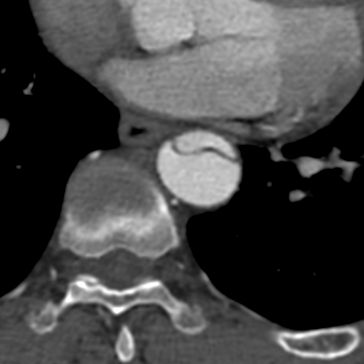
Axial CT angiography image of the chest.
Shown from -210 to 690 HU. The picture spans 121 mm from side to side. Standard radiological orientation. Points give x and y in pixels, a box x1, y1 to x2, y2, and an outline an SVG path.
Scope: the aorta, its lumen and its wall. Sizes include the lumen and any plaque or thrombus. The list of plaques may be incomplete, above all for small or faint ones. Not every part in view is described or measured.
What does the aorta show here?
Descending aorta x1=158 y1=131 x2=238 y2=205: dissection, with two lumens, measuring 28 by 24 mm. True lumen: (x=191, y=143), on the anterior side, about 430 HU. False lumen: outline M164 149L186 157L192 155L194 159L199 155H217L219 159L234 162L238 165L236 188L223 201L211 205H197L177 197L164 184L158 170V158Z, on the posterior side, near 470 HU.